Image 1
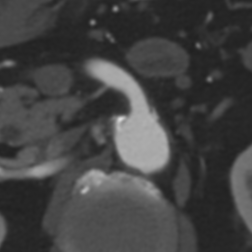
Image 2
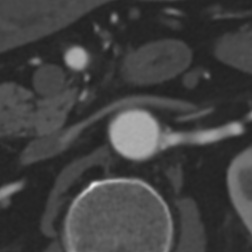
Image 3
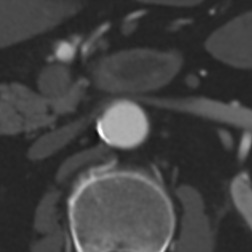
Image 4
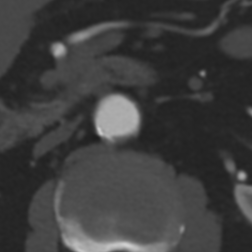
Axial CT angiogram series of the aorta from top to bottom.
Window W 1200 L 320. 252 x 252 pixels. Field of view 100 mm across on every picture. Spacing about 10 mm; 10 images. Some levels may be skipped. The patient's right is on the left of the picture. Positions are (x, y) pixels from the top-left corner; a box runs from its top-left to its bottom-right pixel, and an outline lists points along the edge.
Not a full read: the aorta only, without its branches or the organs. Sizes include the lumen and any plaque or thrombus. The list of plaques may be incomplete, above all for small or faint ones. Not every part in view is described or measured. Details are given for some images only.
Image 1. Abdominal aorta (114, 112)-(169, 169): no aneurysm, dissection or stenosis, measuring 24 by 21 mm.
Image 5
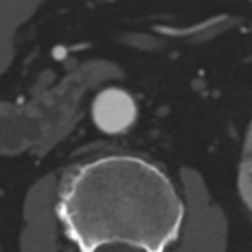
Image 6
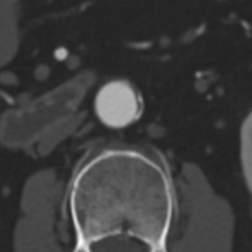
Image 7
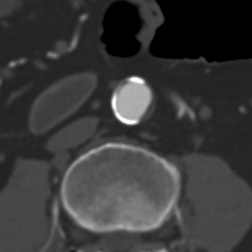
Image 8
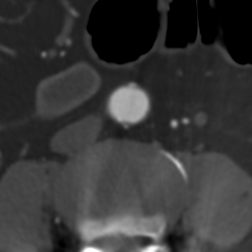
Image 6. Abdominal aorta (96, 84)-(135, 127): single lumen, without aneurysm or stenosis, about 17 mm across.
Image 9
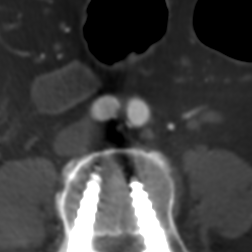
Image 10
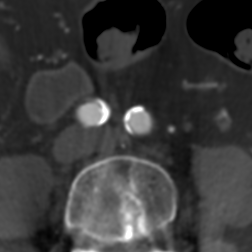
Image 9. Right iliac artery (92, 97)-(115, 118): not aneurysmal, dissected or narrowed, about 8 mm wide, cut at a slant. Left iliac artery (135, 107): no dissection or stenosis seen.
IMPRESSION
No aneurysm, dissection or stenosis on these images.